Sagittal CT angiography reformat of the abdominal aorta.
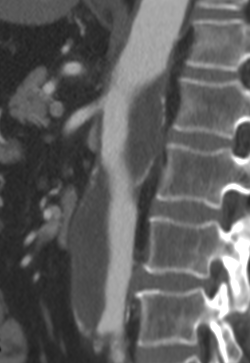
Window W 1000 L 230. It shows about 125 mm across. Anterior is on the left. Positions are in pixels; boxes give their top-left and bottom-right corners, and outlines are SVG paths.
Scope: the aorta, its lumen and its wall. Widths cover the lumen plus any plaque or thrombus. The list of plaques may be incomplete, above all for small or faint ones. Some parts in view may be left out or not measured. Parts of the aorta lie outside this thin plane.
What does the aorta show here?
Descending thoracic aorta: x1=128 y1=0 x2=187 y2=53
- finding: not aneurysmal, dissected or narrowed
- size: greatest width here about 22 mm
Aorta from the diaphragm to the abdominal part: outline M127 41L169 54L162 71V135L135 199L134 257L126 288L128 318L121 330H77L70 312L69 231L88 195L103 146V103L117 54Z
- finding: dissected, with a true and a false lumen
- size: greatest width here about 32 mm
- true lumen: outline M128 41L164 51L168 56L166 67L135 90L127 106V133L120 157L136 211L132 263L124 297L122 329L98 330L106 301L112 200L110 173L101 157L103 103Z, near 370 HU
- false lumen: (x=89, y=252); (x=135, y=193); (x=144, y=128)